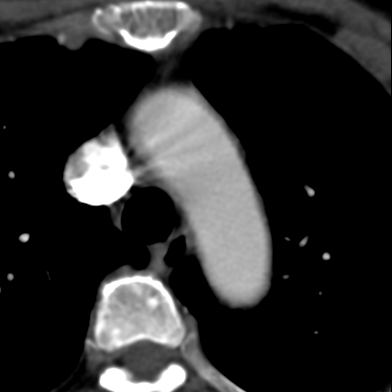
CT angiogram of the upper chest, axial slice.
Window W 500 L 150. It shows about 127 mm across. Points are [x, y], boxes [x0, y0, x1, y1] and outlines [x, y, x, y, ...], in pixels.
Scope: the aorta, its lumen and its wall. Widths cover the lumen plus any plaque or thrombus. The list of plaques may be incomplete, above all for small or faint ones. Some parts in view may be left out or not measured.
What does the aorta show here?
Aortic arch: outline [163, 93, 191, 95, 219, 123, 248, 179, 264, 232, 262, 283, 249, 298, 225, 294, 212, 279, 191, 221, 189, 198, 151, 162, 151, 154, 141, 142, 139, 112]
- finding: single lumen, without aneurysm or stenosis
- size: seen along its length, about 24 mm in width